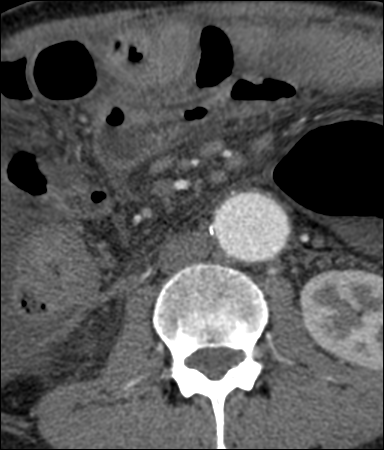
Transverse CT angiography image through the abdomen.
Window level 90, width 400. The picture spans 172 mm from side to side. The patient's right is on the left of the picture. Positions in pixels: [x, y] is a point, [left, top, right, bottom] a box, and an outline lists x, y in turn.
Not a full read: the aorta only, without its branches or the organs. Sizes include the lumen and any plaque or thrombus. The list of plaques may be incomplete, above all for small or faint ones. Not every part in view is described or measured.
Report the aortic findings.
[{"segment": "abdominal aorta", "location": "outline [246, 186, 270, 192, 284, 207, 288, 222, 288, 235, 284, 246, 272, 258, 253, 264, 239, 263, 228, 258, 216, 246, 209, 232, 216, 204, 229, 191]", "finding": "aneurysmal", "size": "36 x 35 mm", "lumen": "about 200 HU", "calcified plaque": "[211, 231], on the right side"}]